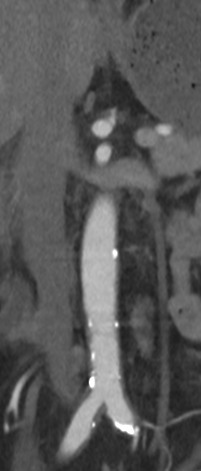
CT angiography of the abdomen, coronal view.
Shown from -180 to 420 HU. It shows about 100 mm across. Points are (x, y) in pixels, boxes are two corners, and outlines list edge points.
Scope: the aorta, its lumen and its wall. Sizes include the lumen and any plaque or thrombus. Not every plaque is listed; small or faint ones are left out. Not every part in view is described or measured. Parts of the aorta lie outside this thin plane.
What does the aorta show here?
Abdominal aorta (80, 194)-(130, 425): single lumen, without aneurysm or stenosis, greatest width here about 18 mm. Non-calcified plaque or thrombus: (111, 197), near 80 HU. Calcified plaque: (91, 382); (93, 355); (114, 252); (116, 324).